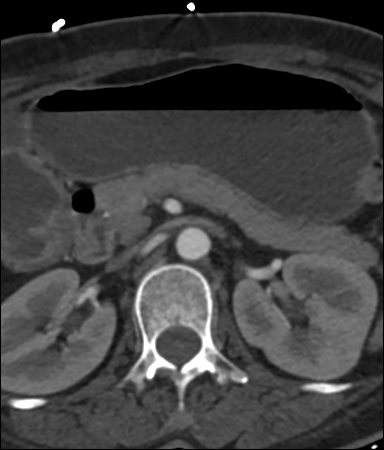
Axial CT angiography image of the abdomen.
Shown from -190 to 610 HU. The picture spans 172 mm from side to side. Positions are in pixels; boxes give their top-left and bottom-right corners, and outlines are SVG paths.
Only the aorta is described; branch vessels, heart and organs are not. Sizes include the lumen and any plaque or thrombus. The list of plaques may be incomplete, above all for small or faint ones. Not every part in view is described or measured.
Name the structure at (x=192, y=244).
Patent lumen of the abdominal aorta.
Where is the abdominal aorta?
x1=177 y1=228 x2=209 y2=258.
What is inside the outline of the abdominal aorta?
Patent lumen: about 350 HU.
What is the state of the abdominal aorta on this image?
Unremarkable.
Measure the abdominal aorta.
Measuring 15 by 14 mm.